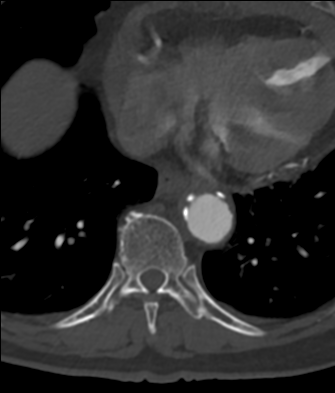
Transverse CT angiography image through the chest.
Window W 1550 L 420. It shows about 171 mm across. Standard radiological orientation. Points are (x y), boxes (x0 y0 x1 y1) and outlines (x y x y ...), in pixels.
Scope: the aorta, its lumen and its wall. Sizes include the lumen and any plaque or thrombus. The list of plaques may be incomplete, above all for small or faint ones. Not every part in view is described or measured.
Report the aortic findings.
Descending aorta: (179 185 232 241)
- finding: not aneurysmal, dissected or narrowed
- size: diameter about 29 mm
- contrast-filled lumen: outline (201 195 218 198 219 202 228 208 227 216 231 218 231 225 218 241 199 239 187 225 189 212 187 208 191 205 190 202 194 196 197 198), near 600 HU
- non-calcified wall material: (198 190), on the anterior side, about 80 HU
- wall calcification: (185 212), on the right side; (190 198), along the right anterior wall